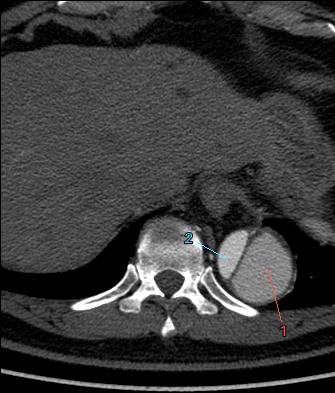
Transverse CT angiography image through the aorta.
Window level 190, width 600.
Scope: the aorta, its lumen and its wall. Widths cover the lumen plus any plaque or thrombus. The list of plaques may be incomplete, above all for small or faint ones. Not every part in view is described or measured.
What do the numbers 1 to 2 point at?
1. False lumen of the aorta.
2. True lumen of the aorta.
Dissection of the aorta.